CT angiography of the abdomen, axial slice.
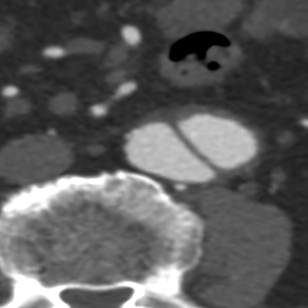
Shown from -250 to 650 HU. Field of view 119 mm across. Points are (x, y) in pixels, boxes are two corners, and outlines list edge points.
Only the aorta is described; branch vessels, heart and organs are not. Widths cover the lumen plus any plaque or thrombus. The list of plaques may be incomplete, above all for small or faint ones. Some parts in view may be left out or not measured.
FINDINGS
Abdominal aorta (126, 105)-(255, 182): dissected, with a true and a false lumen, cut lengthwise, about 29 mm wide. True lumen: outline (154, 122) (170, 126) (214, 174) (208, 180) (193, 182) (171, 179) (135, 165) (127, 157) (126, 149) (132, 147) (139, 132) (145, 133) (147, 124), near 410 HU. False lumen: (224, 142), about 420 HU. Non-calcified plaque or thrombus: (173, 115).
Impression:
Dissection of the abdominal aorta.